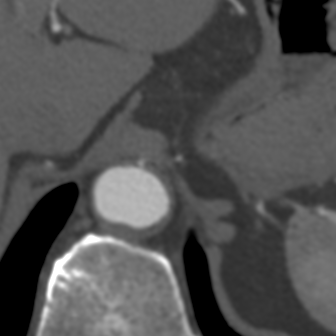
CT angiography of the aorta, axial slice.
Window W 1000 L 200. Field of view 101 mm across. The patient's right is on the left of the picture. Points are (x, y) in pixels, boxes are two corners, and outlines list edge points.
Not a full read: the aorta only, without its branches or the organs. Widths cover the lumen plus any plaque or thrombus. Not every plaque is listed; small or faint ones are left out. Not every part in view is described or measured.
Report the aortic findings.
Aorta outline (136, 160) (152, 165) (174, 187) (176, 202) (170, 221) (160, 231) (131, 240) (120, 238) (104, 226) (93, 202) (93, 187) (109, 167) (129, 165): single lumen, without aneurysm or stenosis, 25 x 23 mm. Lumen: outline (116, 165) (141, 166) (163, 183) (170, 208) (158, 222) (134, 229) (109, 222) (97, 212) (93, 187) (109, 167). Non-calcified plaque or thrombus: outline (166, 215) (170, 221) (160, 231) (140, 240) (120, 238) (105, 227) (108, 222) (142, 230), on the posterior side; (172, 194), on the left side.